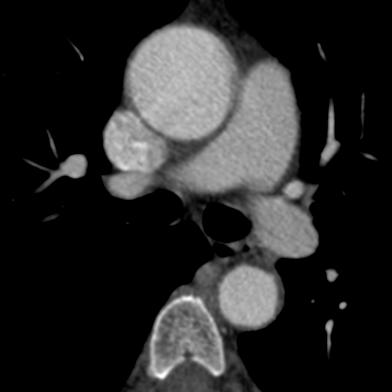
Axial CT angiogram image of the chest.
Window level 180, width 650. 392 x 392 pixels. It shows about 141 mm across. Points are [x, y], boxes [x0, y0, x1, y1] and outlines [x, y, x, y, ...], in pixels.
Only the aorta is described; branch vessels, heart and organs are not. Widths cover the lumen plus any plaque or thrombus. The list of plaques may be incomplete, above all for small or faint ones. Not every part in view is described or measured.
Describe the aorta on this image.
[{"segment": "ascending aorta", "location": "[128, 26, 233, 139]", "finding": "mild dilatation", "size": "about 40 mm across"},
{"segment": "descending thoracic aorta", "location": "[219, 261, 287, 328]", "finding": "not aneurysmal, dissected or narrowed", "size": "measuring 25 by 24 mm", "lumen": "[248, 296]", "non-calcified plaque or thrombus": "[282, 294], on the left anterior side"}]